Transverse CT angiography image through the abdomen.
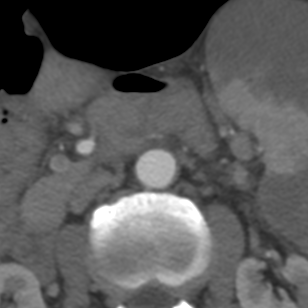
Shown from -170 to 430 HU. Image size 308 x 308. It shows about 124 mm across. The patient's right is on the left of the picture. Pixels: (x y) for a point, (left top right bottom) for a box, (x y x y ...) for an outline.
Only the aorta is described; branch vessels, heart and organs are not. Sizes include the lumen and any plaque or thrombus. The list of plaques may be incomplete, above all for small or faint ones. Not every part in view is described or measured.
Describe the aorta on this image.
Abdominal aorta (137 150 178 188): no aneurysm, dissection or stenosis, diameter about 16 mm. Patent lumen: near 250 HU.